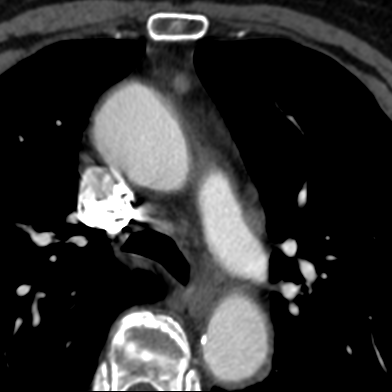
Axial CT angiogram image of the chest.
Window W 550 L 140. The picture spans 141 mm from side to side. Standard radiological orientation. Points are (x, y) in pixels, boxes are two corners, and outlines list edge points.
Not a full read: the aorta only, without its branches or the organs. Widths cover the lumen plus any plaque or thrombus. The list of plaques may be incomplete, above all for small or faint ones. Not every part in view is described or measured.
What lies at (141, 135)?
Contrast-filled lumen of the ascending aorta.
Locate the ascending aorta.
(97, 86)-(187, 187).
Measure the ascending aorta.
Short axis about 28 mm (oblique cut).
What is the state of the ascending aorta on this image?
No aneurysm, dissection or stenosis.
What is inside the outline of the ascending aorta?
Contrast-filled lumen: about 280 HU.
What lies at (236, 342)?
Contrast-filled lumen of the descending thoracic aorta.
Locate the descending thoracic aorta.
(199, 297)-(275, 387).
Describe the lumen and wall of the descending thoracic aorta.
Contrast-filled lumen: outline (235, 297) (246, 300) (256, 310) (266, 335) (266, 351) (250, 374) (236, 379) (221, 378) (205, 359) (203, 346) (207, 342) (212, 316) (227, 299), about 270 HU. Non-calcified plaque or thrombus: outline (269, 338) (273, 340) (275, 359) (268, 373) (255, 384) (245, 387) (220, 385) (205, 374) (203, 365) (207, 363) (220, 379) (235, 381) (251, 375) (265, 357), on the posterior side; outline (258, 306) (265, 308) (271, 316) (269, 335) (265, 333) (263, 321) (257, 313), on the left anterior side. Wall calcification: (203, 340), along the right wall.
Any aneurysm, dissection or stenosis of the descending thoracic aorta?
Not aneurysmal, dissected or narrowed.
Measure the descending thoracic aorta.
About 30 mm across.